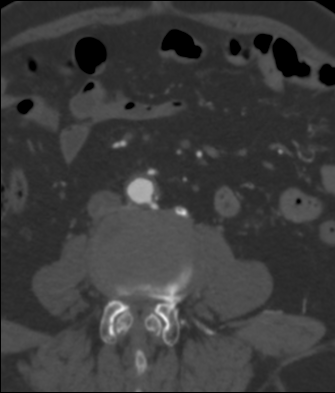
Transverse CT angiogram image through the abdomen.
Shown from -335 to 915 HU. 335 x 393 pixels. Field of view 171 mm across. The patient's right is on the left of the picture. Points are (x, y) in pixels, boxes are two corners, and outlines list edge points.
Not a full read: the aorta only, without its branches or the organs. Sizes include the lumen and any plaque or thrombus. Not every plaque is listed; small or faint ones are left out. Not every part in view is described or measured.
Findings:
Abdominal aorta (127, 178)-(158, 203): no aneurysm, dissection or stenosis, short axis about 13 mm (oblique cut). Contrast-filled lumen: near 500 HU.
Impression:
No aneurysm, dissection or stenosis here.